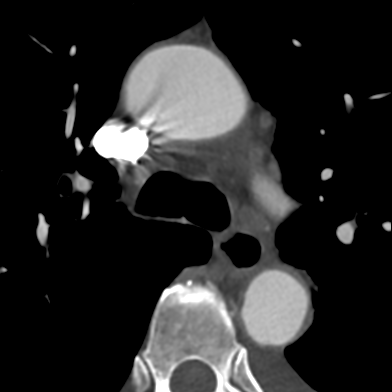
Transverse CT angiogram image through the chest.
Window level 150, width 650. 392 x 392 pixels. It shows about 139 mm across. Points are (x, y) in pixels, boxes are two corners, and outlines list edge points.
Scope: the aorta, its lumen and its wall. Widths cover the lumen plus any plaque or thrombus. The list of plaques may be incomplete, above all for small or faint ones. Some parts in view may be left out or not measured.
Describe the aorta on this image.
Ascending aorta (126, 44)-(246, 141): borderline in width, below aneurysm size; no dissection or stenosis, about 35 mm wide, cut at a slant.
Descending aorta (239, 269)-(308, 345): single lumen, without aneurysm or stenosis, measuring 28 by 24 mm. Patent lumen: about 300 HU.